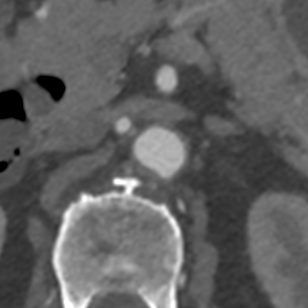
CT angiography of the abdomen, axial slice.
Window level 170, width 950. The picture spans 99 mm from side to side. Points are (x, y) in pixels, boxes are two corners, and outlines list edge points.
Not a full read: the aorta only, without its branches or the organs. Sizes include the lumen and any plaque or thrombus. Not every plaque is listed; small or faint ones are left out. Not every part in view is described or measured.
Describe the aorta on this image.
[{"segment": "abdominal aorta", "location": "(132, 127)-(185, 178)", "finding": "not aneurysmal, dissected or narrowed", "size": "measuring 18 by 15 mm"}]